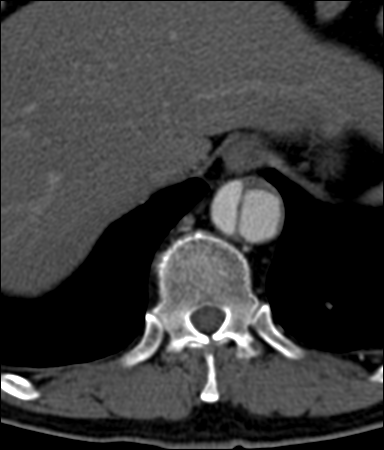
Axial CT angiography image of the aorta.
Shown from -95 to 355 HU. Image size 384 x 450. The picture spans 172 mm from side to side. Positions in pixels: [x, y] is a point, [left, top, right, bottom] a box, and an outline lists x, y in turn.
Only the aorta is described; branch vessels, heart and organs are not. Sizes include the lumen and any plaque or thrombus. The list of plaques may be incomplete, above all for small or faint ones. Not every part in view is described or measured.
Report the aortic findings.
Aorta [213, 177, 281, 243]: dissected, with a true and a false lumen, measuring 31 by 30 mm. True lumen: outline [229, 182, 240, 182, 242, 185, 236, 204, 234, 230, 231, 233, 223, 231, 213, 221, 215, 198], along the right wall, near 200 HU. False lumen: outline [250, 191, 263, 191, 278, 200, 279, 215, 275, 231, 259, 240, 246, 239, 240, 233, 243, 203, 245, 195], on the left posterior side, near 180 HU. Non-calcified wall material: outline [236, 229, 245, 237, 246, 243, 237, 242, 229, 237], on the posterior side; outline [242, 177, 263, 180, 275, 194, 262, 189, 251, 189, 242, 194], on the anterior side.